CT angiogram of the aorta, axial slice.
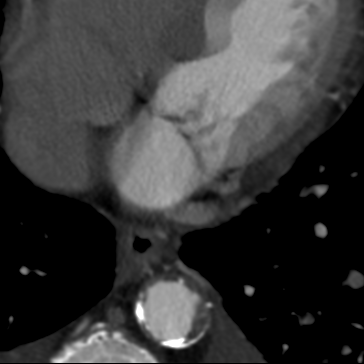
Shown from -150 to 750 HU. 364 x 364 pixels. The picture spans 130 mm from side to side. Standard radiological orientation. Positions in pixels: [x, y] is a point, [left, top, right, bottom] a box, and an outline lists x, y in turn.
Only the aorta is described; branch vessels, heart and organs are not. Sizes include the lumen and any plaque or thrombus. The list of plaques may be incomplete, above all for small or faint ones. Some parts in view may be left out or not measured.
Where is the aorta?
[136, 278, 208, 348].
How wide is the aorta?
Measuring 26 by 25 mm.
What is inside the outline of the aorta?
Lumen: outline [158, 282, 176, 282, 197, 295, 191, 327, 185, 333, 172, 333, 169, 337, 159, 337, 155, 333, 153, 322, 156, 319, 147, 316, 144, 302, 147, 290], 55% of the cross-section. Non-calcified plaque or thrombus: outline [186, 281, 200, 289, 208, 310, 208, 316, 202, 320, 204, 325, 194, 337, 189, 332, 199, 297, 184, 285], along the left wall, near 90 HU. Calcified plaque: [139, 312], on the right side; [174, 343], on the posterior side.
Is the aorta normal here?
Thickened wall, lumen only mildly narrowed.